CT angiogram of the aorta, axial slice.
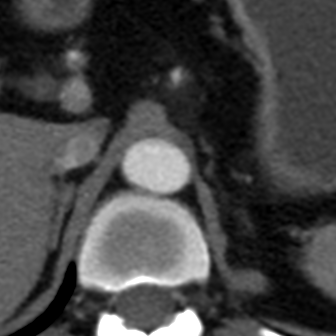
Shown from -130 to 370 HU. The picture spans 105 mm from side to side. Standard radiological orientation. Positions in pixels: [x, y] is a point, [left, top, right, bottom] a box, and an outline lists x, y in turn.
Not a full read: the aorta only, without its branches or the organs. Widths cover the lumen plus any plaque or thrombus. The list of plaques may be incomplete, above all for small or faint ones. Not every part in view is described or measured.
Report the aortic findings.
Aorta: [125, 141, 188, 192]
- finding: single lumen, without aneurysm or stenosis
- size: short axis about 16 mm (oblique cut)